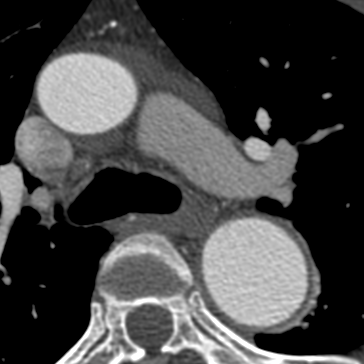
CT angiography of the chest, axial slice.
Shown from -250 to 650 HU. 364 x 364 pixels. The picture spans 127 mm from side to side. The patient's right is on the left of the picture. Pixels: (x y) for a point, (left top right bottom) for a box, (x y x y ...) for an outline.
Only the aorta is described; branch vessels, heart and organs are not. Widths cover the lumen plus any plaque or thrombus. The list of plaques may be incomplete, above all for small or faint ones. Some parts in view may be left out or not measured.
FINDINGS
Ascending aorta (39 54 136 133): not aneurysmal, dissected or narrowed, short axis about 28 mm (oblique cut). Contrast-filled lumen: about 440 HU.
Descending aorta (204 218 306 325): aneurysmal dilatation, measuring 40 by 34 mm.
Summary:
Aneurysm of the descending aorta.